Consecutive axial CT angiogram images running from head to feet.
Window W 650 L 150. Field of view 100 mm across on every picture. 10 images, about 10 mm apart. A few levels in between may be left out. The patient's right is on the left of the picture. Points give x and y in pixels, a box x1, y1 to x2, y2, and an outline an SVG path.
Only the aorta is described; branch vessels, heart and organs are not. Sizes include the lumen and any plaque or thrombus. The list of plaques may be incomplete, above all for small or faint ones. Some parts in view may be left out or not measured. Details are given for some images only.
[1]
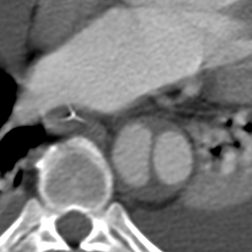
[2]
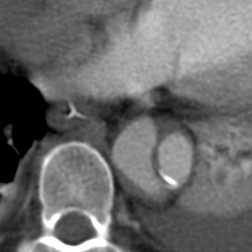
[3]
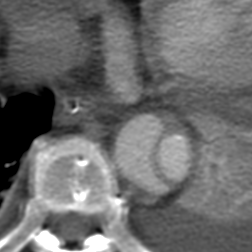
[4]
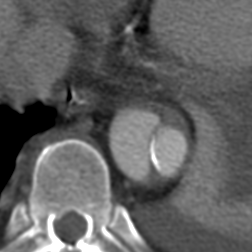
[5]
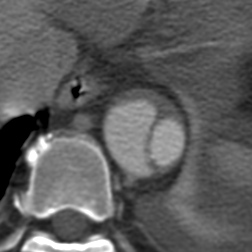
Image 3. Descending thoracic aorta outline M140 115H153L165 125L182 132L187 137L191 151V164L187 173L162 193L140 187L116 173L111 166L121 130Z: dissected, with a true and a false lumen, about 30 mm across. True lumen: (x=171, y=162), along the left wall. False lumen: (x=135, y=148), along the right wall, about 230 HU.
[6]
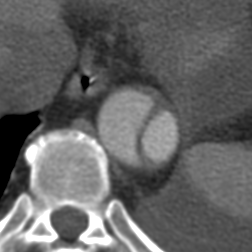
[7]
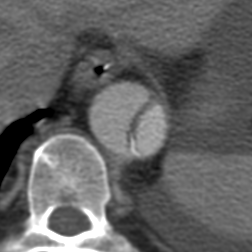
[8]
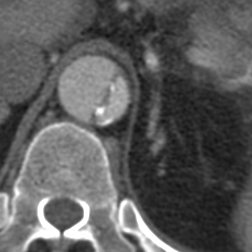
Image 7. Descending thoracic aorta outline M111 85L141 86L147 92L149 101L162 108L166 130L160 146L152 153L145 156L116 153L92 129L91 108L97 97Z: dissected, with a true and a false lumen, 32 x 27 mm. True lumen: (x=153, y=125), on the left side. False lumen: (x=113, y=110), along the right anterior wall, near 190 HU.
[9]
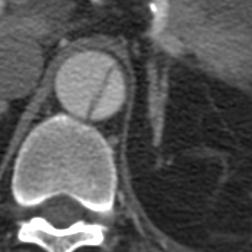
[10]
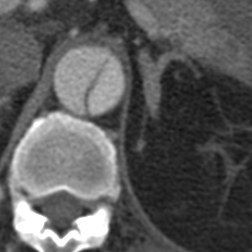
Image 10. Aorta outline M78 47H106L122 67V93L115 104L98 114L74 112L60 100L55 90V65L71 49Z: dissected, with a true and a false lumen, measuring 28 by 27 mm. True lumen: (x=110, y=80), along the left posterior wall. False lumen: (x=76, y=71), along the right anterior wall, about 220 HU.
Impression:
Dissection of the descending thoracic aorta, seen from images 1 to 10, widest on image 1 (short axis about 32 mm). Calcified plaque.